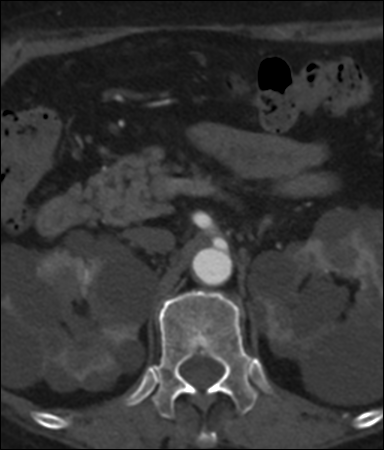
Axial CT angiogram image of the abdomen.
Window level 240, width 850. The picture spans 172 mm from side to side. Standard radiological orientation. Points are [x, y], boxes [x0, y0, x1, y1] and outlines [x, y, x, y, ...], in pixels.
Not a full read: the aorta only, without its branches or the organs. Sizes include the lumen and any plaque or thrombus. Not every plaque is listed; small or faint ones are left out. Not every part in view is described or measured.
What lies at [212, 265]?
Contrast-filled lumen of the abdominal aorta.
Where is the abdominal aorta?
Outline [213, 245, 224, 245, 227, 248, 230, 273, 218, 284, 207, 284, 195, 273, 194, 258, 199, 251].
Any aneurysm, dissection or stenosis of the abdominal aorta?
No aneurysm, dissection or stenosis.
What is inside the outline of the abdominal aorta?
Contrast-filled lumen: near 420 HU.
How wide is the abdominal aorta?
18 x 16 mm.